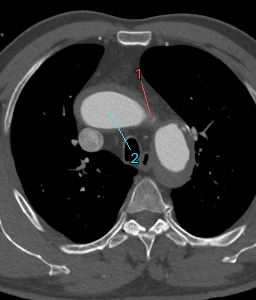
CT angiogram of the upper chest, axial slice.
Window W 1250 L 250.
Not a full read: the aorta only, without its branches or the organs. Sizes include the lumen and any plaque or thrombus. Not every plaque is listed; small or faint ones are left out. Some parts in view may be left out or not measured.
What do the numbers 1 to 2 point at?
1. False lumen of the aortic arch.
2. True lumen of the aortic arch.
Dissection of the aortic arch.